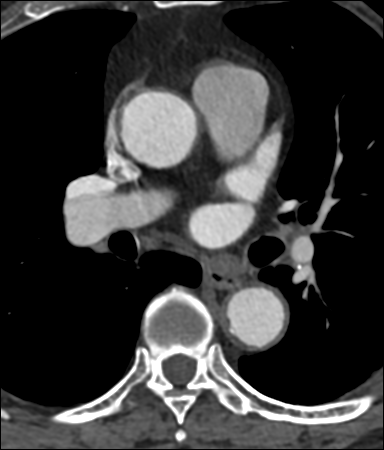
Transverse CT angiography image through the chest.
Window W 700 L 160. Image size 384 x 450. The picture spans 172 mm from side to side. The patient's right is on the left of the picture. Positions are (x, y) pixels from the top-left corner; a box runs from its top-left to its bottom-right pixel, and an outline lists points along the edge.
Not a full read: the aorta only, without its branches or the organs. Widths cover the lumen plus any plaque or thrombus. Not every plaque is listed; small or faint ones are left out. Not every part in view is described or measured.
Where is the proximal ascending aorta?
(120, 92)-(195, 167).
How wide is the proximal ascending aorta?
About 34 mm across.
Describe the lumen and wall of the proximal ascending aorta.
Contrast-filled lumen: about 340 HU.
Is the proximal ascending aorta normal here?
Not aneurysmal, dissected or narrowed.
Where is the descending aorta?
(221, 285)-(287, 347).
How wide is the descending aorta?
Diameter about 29 mm.
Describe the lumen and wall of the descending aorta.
Contrast-filled lumen: outline (246, 288) (264, 288) (270, 291) (281, 303) (284, 314) (281, 329) (260, 347) (242, 341) (236, 335) (236, 329) (227, 316) (228, 303) (233, 295), near 330 HU. Non-calcified wall material: (224, 321), along the right wall; (234, 338), on the right posterior side.
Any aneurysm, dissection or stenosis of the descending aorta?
No aneurysm, dissection or stenosis.